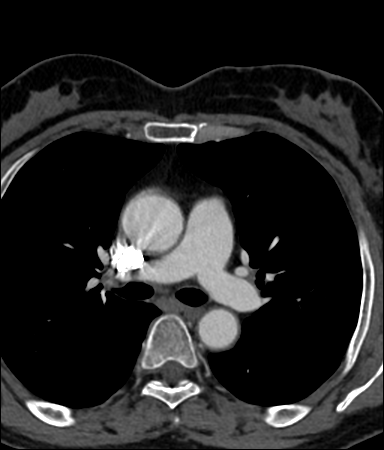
CT angiography of the chest, axial slice.
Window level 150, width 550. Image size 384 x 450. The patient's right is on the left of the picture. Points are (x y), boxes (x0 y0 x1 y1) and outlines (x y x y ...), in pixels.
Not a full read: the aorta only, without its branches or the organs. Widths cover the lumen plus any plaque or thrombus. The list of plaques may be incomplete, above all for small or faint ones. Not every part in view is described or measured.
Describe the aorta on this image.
Ascending aorta (122 191 182 252): no dissection or stenosis seen.
Descending aorta (198 309 237 347): single lumen, without aneurysm or stenosis.